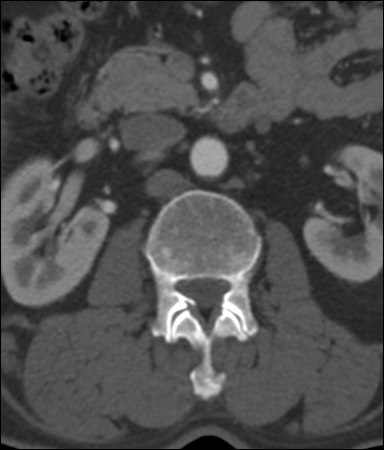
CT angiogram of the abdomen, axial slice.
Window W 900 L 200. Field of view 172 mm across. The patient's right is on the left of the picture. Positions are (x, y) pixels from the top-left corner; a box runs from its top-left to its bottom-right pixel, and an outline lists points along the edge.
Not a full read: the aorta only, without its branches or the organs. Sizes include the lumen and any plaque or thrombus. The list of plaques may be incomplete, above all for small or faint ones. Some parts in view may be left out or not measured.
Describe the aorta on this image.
Abdominal aorta (192, 140)-(225, 174): single lumen, without aneurysm or stenosis, measuring 16 by 15 mm.